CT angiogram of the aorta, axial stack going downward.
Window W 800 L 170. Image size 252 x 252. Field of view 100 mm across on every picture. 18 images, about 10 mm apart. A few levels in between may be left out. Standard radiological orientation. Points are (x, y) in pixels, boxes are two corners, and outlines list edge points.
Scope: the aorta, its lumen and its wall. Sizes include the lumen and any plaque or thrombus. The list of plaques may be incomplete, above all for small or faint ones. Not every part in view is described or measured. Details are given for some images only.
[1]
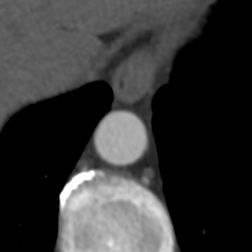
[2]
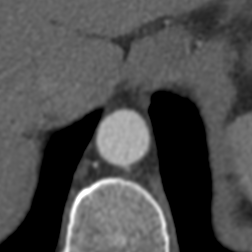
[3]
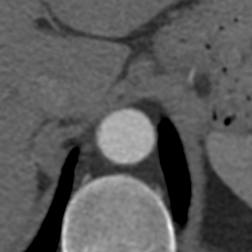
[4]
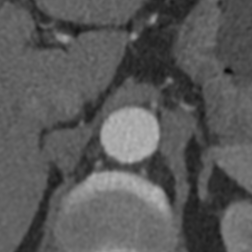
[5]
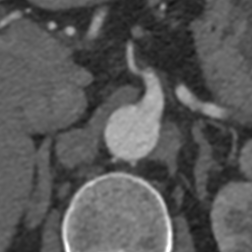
Image 3. Aorta outline (120, 110) (142, 113) (153, 131) (153, 144) (149, 151) (131, 163) (112, 160) (98, 144) (98, 132) (103, 120): no aneurysm, dissection or stenosis, measuring 22 by 21 mm.
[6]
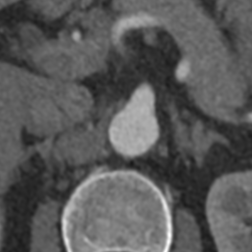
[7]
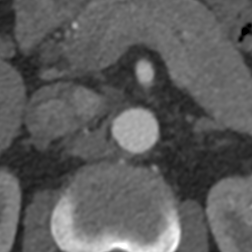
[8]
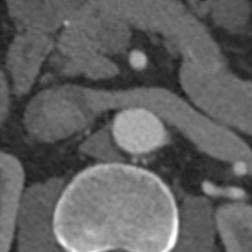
Image 8. Abdominal aorta outline (131, 108) (144, 108) (158, 119) (165, 132) (163, 143) (139, 153) (132, 153) (117, 143) (113, 124) (122, 112): single lumen, without aneurysm or stenosis, 21 x 18 mm.
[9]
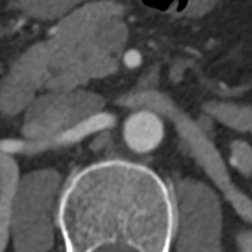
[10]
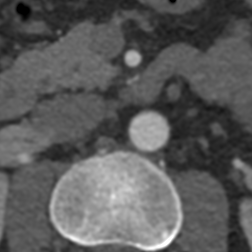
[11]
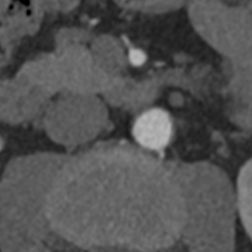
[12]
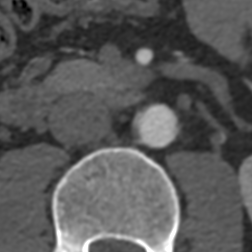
Image 9. Abdominal aorta outline (139, 112) (152, 113) (161, 123) (160, 140) (144, 151) (132, 148) (125, 139) (127, 120): not aneurysmal, dissected or narrowed, about 15 mm across.
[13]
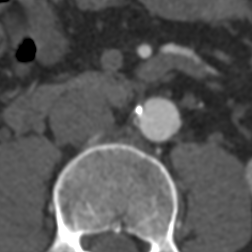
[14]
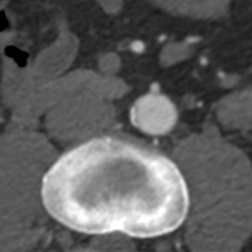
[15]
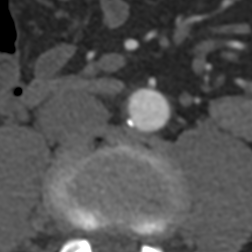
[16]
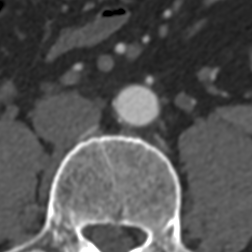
Image 13. Abdominal aorta outline (153, 98) (170, 102) (178, 113) (178, 127) (165, 139) (150, 139) (134, 124) (134, 110): no aneurysm, dissection or stenosis, measuring 18 by 16 mm. Calcified plaque: (139, 109), on the right side.
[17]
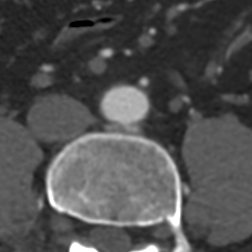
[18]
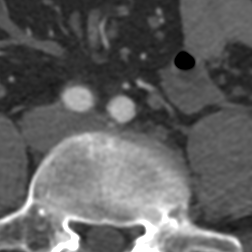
Image 17. Abdominal aorta outline (122, 86) (132, 86) (146, 98) (146, 112) (137, 121) (114, 121) (103, 110) (103, 99) (112, 90): no aneurysm, dissection or stenosis, 18 x 15 mm.
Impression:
No aneurysm, dissection or stenosis on these images. Atherosclerosis, with calcified plaque.